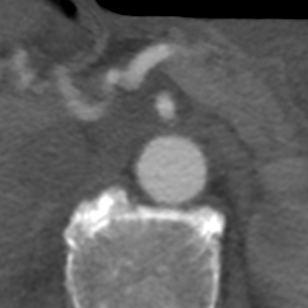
Transverse CT angiogram image through the abdomen.
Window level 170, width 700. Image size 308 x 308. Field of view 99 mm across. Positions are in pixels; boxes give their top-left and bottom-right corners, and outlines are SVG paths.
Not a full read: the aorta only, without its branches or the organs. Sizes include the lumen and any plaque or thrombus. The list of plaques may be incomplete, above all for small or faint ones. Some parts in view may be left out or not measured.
FINDINGS
Abdominal aorta outline M157 138L189 140L204 159L202 187L182 202H158L140 182L138 161L144 149Z: single lumen, without aneurysm or stenosis, 22 x 21 mm. Contrast-filled lumen: about 280 HU.
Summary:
No aneurysm, dissection or stenosis here.